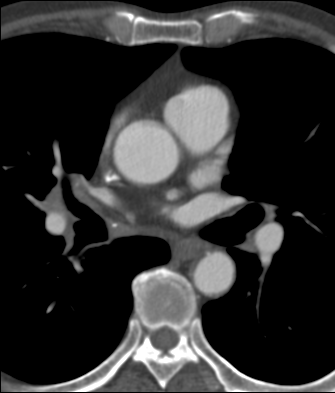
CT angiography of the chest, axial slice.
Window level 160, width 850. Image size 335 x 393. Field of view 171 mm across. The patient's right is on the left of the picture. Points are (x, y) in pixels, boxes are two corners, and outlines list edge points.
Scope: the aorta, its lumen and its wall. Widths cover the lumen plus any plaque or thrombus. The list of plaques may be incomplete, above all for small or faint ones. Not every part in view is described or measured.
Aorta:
Ascending aorta outline (140, 121) (152, 121) (166, 128) (177, 147) (177, 163) (173, 171) (155, 182) (131, 180) (121, 172) (115, 162) (114, 147) (119, 134) (131, 123): not aneurysmal, dissected or narrowed, 33 x 32 mm. Patent lumen: about 340 HU.
Descending thoracic aorta outline (205, 250) (222, 253) (232, 265) (231, 282) (225, 289) (211, 295) (206, 295) (195, 284) (193, 278) (193, 263): single lumen, without aneurysm or stenosis, measuring 23 by 20 mm.
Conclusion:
No aneurysm, dissection or stenosis here.